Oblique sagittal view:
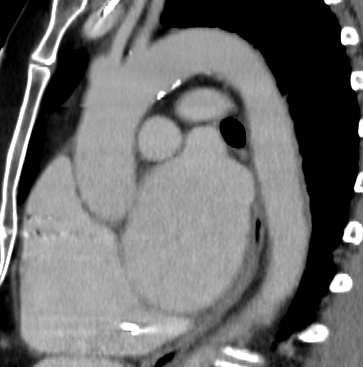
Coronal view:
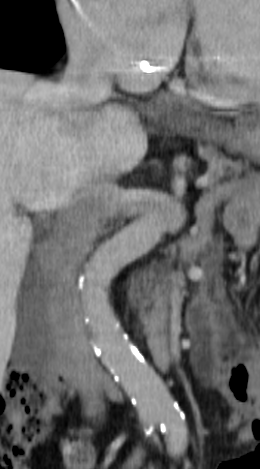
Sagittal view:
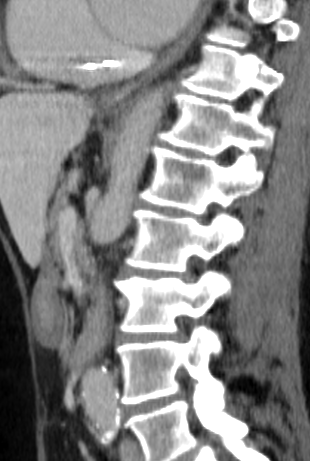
Oblique sagittal, coronal and sagittal CT reformats along the aorta.
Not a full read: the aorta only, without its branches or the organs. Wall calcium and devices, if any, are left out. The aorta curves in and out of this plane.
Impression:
Contrast-enhanced, venous phase. The aortic blood measures about 140 HU. No significant aortic disease.